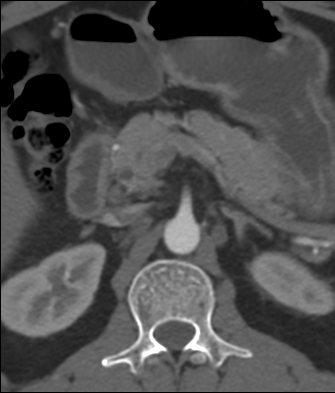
CT angiography of the aorta, axial slice.
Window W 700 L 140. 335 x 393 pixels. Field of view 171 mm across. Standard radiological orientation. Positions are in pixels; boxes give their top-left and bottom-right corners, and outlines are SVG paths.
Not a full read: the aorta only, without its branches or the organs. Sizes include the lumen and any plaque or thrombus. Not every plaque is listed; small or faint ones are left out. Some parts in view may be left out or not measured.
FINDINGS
Aorta x1=165 y1=212 x2=198 y2=252: normal, measuring 21 by 17 mm.
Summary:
Normal aorta here.